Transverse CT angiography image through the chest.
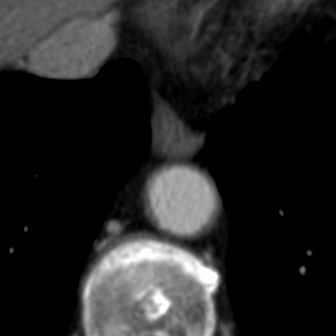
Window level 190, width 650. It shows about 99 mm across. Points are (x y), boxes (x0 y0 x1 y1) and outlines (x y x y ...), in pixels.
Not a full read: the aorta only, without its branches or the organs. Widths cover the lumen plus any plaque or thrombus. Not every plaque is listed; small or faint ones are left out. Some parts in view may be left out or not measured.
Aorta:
Descending aorta (152 169 212 233): single lumen, without aneurysm or stenosis, diameter about 19 mm. Contrast-filled lumen: near 280 HU.
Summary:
No aneurysm, dissection or stenosis here.